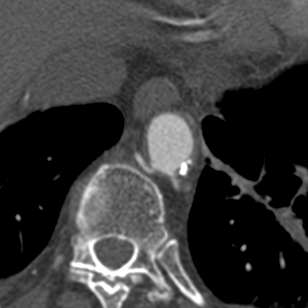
Axial CT angiogram image of the aorta.
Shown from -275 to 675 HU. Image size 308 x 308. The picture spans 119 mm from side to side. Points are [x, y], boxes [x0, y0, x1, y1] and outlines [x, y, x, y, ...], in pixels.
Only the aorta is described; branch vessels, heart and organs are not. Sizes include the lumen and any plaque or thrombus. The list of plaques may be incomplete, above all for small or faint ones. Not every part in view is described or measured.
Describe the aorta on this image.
Aorta [148, 114, 192, 175]: no aneurysm, dissection or stenosis, about 17 mm wide, cut at a slant. Contrast-filled lumen: near 380 HU. Calcified plaque: [183, 171], on the left posterior side.